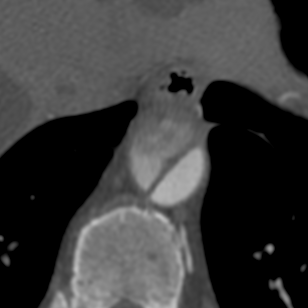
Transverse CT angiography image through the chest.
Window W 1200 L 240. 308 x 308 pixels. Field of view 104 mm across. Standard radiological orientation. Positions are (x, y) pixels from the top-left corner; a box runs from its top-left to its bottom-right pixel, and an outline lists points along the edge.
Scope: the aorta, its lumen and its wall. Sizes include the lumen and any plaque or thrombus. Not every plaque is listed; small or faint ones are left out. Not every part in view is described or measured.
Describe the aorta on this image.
Descending aorta: (132, 112)-(202, 204)
- finding: dissected, with a true and a false lumen
- size: measuring 32 by 24 mm
- true lumen: outline (196, 148) (202, 152) (202, 173) (197, 186) (173, 204) (156, 202) (151, 195) (158, 184), on the left posterior side
- false lumen: outline (181, 131) (187, 133) (187, 140) (161, 160) (155, 178) (144, 188) (134, 172) (132, 151) (158, 148), on the right side, near 310 HU